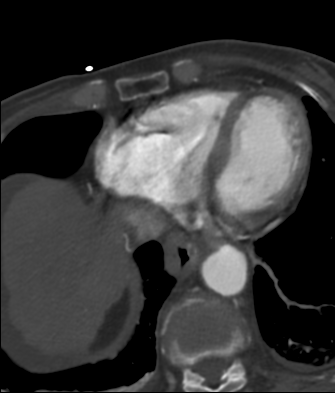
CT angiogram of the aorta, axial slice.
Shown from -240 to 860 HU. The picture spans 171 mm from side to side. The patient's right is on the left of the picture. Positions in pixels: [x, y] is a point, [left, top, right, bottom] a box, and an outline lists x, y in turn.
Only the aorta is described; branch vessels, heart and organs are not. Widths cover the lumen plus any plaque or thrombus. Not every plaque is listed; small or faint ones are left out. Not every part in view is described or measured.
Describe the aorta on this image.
Aorta [202, 248, 245, 294]: no aneurysm, dissection or stenosis, 24 x 22 mm.